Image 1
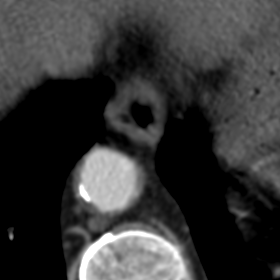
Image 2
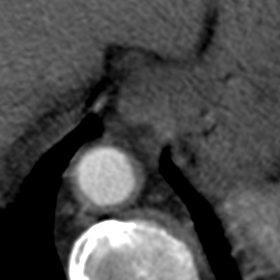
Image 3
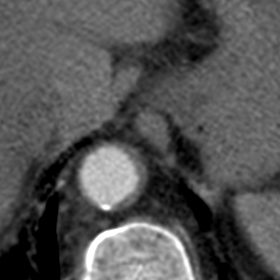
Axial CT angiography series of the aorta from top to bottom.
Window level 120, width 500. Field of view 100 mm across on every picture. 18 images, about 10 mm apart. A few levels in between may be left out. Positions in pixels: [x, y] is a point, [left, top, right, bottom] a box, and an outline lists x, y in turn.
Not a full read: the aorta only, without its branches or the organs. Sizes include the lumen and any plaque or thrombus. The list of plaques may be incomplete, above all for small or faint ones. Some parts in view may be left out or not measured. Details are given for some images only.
Image 2. Aorta outline [99, 147, 113, 147, 122, 152, 133, 175, 133, 198, 115, 209, 93, 209, 76, 181, 76, 166, 82, 156]: no aneurysm, dissection or stenosis, measuring 24 by 20 mm.
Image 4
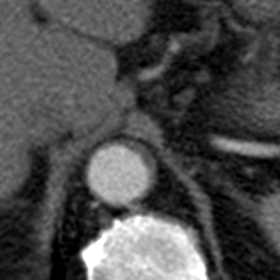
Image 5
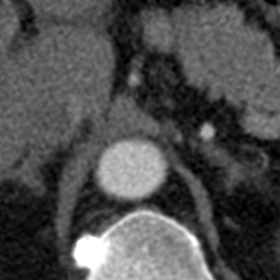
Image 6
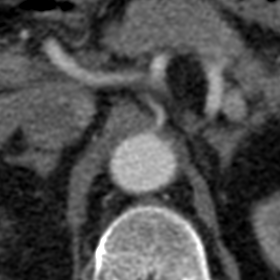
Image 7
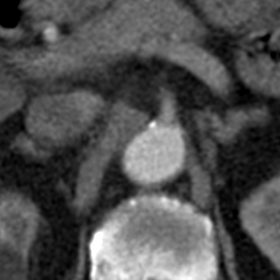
Image 7. Abdominal aorta outline [148, 120, 159, 120, 176, 128, 188, 141, 188, 164, 160, 181, 138, 181, 125, 170, 125, 151]: single lumen, without aneurysm or stenosis, 24 x 21 mm. Calcified plaque: [152, 125], along the anterior wall.
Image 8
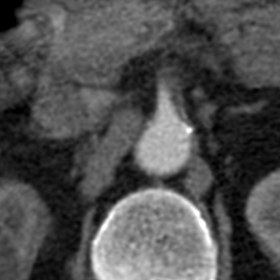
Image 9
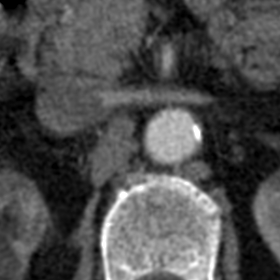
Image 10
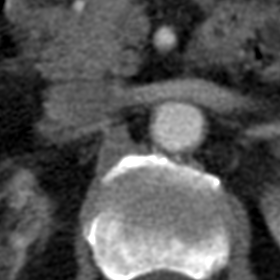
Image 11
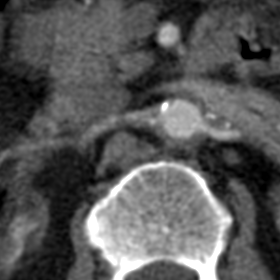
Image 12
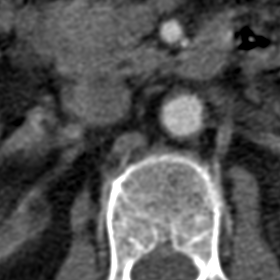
Image 12. Abdominal aorta outline [180, 96, 193, 96, 201, 106, 201, 125, 188, 134, 174, 134, 163, 121, 163, 107]: no aneurysm, dissection or stenosis, about 14 mm across.
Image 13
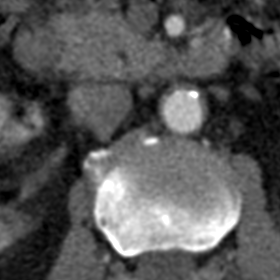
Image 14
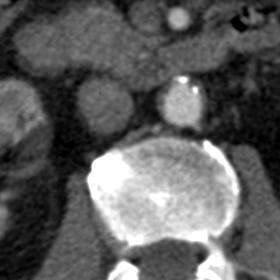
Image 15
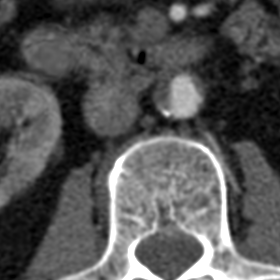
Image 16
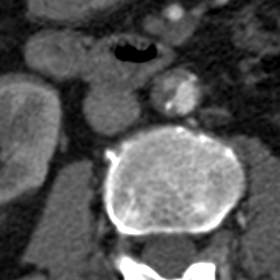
Image 15. Abdominal aorta outline [174, 70, 193, 75, 201, 85, 201, 100, 191, 116, 165, 116, 155, 108, 159, 81, 165, 73]: wall thickened by plaque or thrombus, with at most mild narrowing of the lumen, 18 x 17 mm. Lumen: [183, 100], taking 55% of the vessel's area. Non-calcified wall material: [162, 93], on the right anterior side.
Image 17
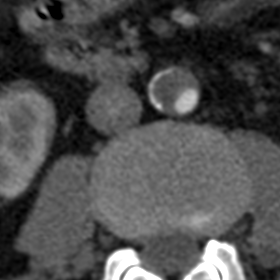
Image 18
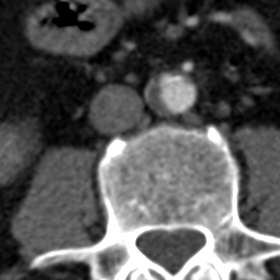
Image 18. Abdominal aorta outline [156, 75, 180, 75, 190, 83, 193, 101, 186, 110, 172, 114, 153, 110, 146, 99, 146, 87]: wall thickened by plaque or thrombus, with at most mild narrowing of the lumen, 18 x 14 mm. Lumen: [179, 96], on the left side, taking 50% of the vessel's area. Non-calcified wall material: [153, 102], on the right posterior side.
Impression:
Stenosis of the abdominal aorta, seen on image 17. Wall thickening (plaque or thrombus) of the abdominal aorta, seen from images 15 to 18. Calcified plaque and non-calcified plaque or thrombus.